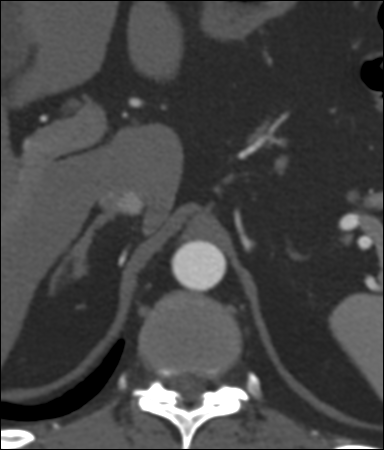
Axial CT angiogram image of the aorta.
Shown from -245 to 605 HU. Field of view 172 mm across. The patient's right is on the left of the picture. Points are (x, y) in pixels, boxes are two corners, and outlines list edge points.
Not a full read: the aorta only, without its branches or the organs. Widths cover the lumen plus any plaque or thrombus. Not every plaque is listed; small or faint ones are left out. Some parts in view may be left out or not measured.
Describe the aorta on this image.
Aorta: outline (192, 242) (209, 243) (215, 246) (224, 258) (221, 276) (209, 287) (188, 287) (174, 272) (176, 253) (184, 245)
- finding: not aneurysmal, dissected or narrowed
- size: about 22 mm across